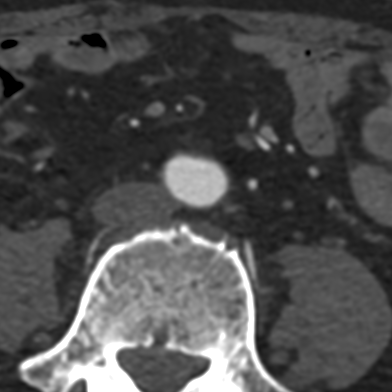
Axial CT angiogram image of the abdomen.
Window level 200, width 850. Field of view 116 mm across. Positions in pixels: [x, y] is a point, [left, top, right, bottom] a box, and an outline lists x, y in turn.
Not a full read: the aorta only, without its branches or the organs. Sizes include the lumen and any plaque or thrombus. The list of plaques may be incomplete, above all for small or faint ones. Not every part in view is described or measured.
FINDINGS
Abdominal aorta [165, 156, 225, 205]: no aneurysm, dissection or stenosis, about 14 mm wide, cut at a slant. Patent lumen: near 390 HU.
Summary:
No aneurysm, dissection or stenosis here.